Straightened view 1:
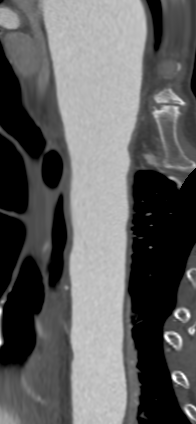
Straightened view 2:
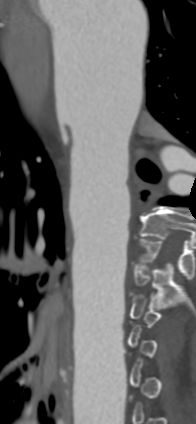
CT angiography: the aorta straightened along its center line, two perpendicular views.
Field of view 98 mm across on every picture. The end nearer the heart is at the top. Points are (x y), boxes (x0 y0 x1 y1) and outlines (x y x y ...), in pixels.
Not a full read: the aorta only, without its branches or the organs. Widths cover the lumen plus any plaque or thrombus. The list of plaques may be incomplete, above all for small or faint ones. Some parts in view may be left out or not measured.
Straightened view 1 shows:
Aorta from the ascending part to the arch (42 0 146 199): aneurysmal dilatation, greatest width here about 46 mm.
Aorta from the arch to the descending thoracic part (70 194 129 423): no aneurysm, dissection or stenosis, up to about 28 mm wide on this picture.
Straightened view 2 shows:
Aorta from the ascending part to the arch (39 0 146 198): aneurysmal dilatation, greatest width here about 44 mm. Non-calcified plaque or thrombus: (67 189).
Aorta from the arch to the descending thoracic part (63 196 130 423): not aneurysmal, dissected or narrowed, greatest width here about 27 mm. Non-calcified plaque or thrombus: (66 202); (68 221).
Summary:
Aneurysm of the ascending aorta and aortic arch. Non-calcified plaque or thrombus.